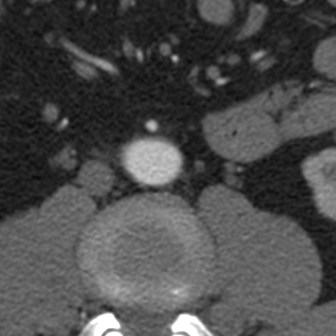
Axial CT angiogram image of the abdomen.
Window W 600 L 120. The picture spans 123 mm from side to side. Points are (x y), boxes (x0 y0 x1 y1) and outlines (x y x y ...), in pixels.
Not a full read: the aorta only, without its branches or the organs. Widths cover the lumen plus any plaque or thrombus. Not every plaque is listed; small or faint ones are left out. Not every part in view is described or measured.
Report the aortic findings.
Abdominal aorta outline (137 142 161 142 170 146 177 153 177 170 162 183 146 183 138 179 127 168 127 152): single lumen, without aneurysm or stenosis, short axis about 15 mm (oblique cut).